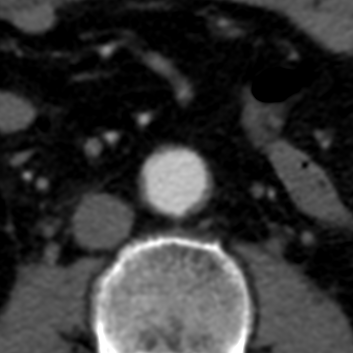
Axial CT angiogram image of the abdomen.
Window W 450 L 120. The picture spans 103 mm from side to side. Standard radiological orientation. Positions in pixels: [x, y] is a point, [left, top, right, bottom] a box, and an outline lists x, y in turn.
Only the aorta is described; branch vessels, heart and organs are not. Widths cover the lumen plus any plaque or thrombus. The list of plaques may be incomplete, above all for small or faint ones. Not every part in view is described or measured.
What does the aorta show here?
Abdominal aorta [138, 143, 211, 220]: no aneurysm, dissection or stenosis, 23 x 21 mm. Lumen: outline [179, 151, 190, 152, 199, 159, 204, 188, 194, 202, 176, 213, 160, 209, 150, 199, 145, 167, 162, 154], near 230 HU. Non-calcified wall material: [142, 181], on the right side; [169, 147], along the anterior wall; [195, 208], along the left posterior wall.